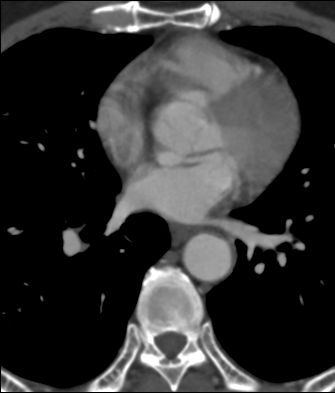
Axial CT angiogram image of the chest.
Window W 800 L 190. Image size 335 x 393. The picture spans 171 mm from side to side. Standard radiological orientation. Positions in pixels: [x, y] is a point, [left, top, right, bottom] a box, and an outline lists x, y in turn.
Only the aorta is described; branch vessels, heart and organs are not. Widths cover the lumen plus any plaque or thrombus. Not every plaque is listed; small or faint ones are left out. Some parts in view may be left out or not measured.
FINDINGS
Descending aorta outline [207, 232, 221, 234, 233, 245, 236, 252, 236, 260, 232, 268, 214, 279, 197, 277, 187, 267, 185, 261, 185, 251, 189, 242, 194, 237]: no aneurysm, dissection or stenosis, 27 x 24 mm. Lumen: near 280 HU. Non-calcified wall material: outline [214, 232, 225, 237, 235, 248, 236, 260, 233, 265, 228, 244, 220, 237, 213, 235], on the left anterior side.
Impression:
No aneurysm, dissection or stenosis here. Atherosclerosis, with non-calcified plaque or thrombus.